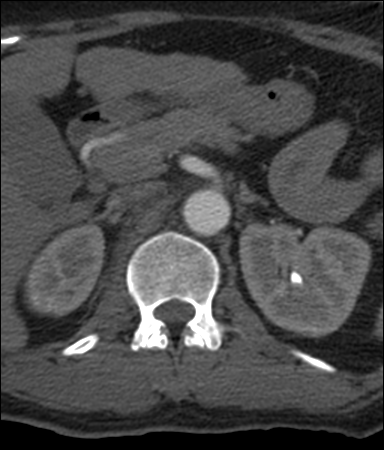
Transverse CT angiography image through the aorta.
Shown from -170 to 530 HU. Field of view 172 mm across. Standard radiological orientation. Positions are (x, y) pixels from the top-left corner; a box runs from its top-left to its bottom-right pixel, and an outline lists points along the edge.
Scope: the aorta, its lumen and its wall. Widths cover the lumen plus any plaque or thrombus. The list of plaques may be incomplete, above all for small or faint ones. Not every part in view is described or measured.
Findings:
Aorta outline (205, 191) (218, 192) (228, 207) (227, 221) (213, 233) (200, 233) (194, 230) (185, 217) (188, 199) (193, 194): single lumen, without aneurysm or stenosis, measuring 20 by 19 mm. Lumen: about 280 HU.
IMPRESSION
No aneurysm, dissection or stenosis here.